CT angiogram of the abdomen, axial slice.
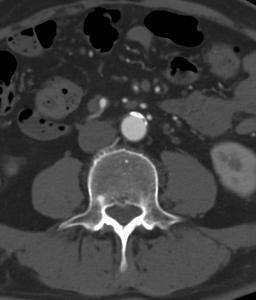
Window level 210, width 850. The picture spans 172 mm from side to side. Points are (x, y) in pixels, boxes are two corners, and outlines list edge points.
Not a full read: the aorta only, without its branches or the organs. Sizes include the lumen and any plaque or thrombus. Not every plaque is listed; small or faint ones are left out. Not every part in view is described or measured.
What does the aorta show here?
Abdominal aorta (121, 112)-(147, 140): single lumen, without aneurysm or stenosis, 20 x 18 mm. Lumen: about 380 HU. Calcified plaque: (134, 114), along the left anterior wall.